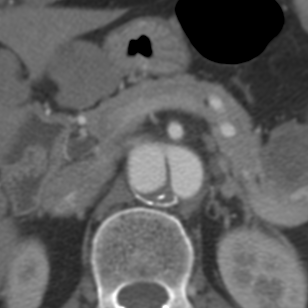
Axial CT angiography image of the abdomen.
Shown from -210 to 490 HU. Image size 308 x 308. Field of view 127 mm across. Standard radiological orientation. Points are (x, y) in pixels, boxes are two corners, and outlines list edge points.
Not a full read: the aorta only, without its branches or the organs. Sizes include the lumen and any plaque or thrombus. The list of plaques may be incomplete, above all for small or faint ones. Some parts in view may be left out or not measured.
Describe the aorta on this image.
Abdominal aorta outline (137, 144) (175, 145) (192, 152) (202, 167) (202, 183) (198, 190) (192, 196) (170, 203) (154, 203) (136, 196) (129, 186) (128, 162) (129, 152): dissection, with two lumens, 32 x 25 mm. True lumen: (187, 173), on the left side. False lumen: outline (137, 144) (171, 146) (171, 163) (168, 164) (167, 159) (164, 159) (166, 180) (156, 190) (146, 193) (139, 191) (129, 181) (129, 152), along the right anterior wall, near 260 HU. Non-calcified plaque or thrombus: (168, 186), on the posterior side.